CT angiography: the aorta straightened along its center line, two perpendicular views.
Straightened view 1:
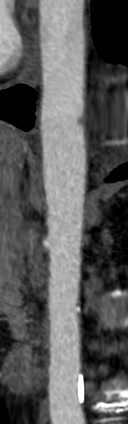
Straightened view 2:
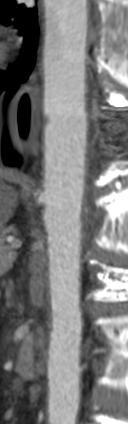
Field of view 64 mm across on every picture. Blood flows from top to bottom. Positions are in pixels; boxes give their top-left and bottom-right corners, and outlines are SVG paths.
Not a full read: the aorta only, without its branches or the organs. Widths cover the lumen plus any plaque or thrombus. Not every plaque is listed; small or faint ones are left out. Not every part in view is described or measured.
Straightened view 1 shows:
Aorta from the descending thoracic part to the abdominal part x1=37 y1=0 x2=89 y2=423: no aneurysm, dissection or stenosis, up to about 23 mm wide on this picture. Non-calcified wall material: (x=80, y=331); outline M83 113L86 115L87 138L83 137L82 127L77 121Z; outline M83 0H88L86 7L89 13L86 17L89 23L85 45L82 42L84 36L81 22L83 20Z. Wall calcification: (x=81, y=387).
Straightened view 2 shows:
Aorta from the descending thoracic part to the abdominal part x1=37 y1=0 x2=92 y2=423: no aneurysm, dissection or stenosis, up to about 22 mm wide on this picture. Non-calcified wall material: (x=43, y=27); (x=49, y=311).
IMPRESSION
No aneurysm, dissection or stenosis here. Atherosclerosis, with calcified and non-calcified wall material.